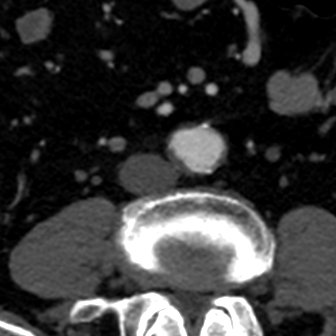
Transverse CT angiogram image through the abdomen.
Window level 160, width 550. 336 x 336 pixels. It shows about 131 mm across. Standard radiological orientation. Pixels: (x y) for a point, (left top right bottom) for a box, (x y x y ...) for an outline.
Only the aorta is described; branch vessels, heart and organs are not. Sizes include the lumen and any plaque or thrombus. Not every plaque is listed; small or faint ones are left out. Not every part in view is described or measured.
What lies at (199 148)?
Lumen of the abdominal aorta.
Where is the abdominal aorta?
Outline (199 124 210 124 229 142 229 148 220 166 211 171 190 173 166 154 166 147 177 131 191 129).
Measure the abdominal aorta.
About 19 mm wide, cut at a slant.
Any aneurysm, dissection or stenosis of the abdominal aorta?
No aneurysm, dissection or stenosis.
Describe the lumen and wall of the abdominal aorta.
Lumen: outline (199 126 212 128 225 146 217 164 206 171 187 166 168 147 177 131).